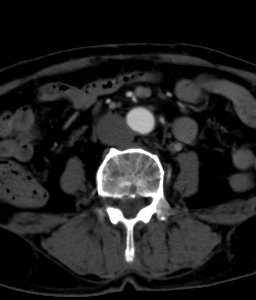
Transverse CT angiography image through the abdomen.
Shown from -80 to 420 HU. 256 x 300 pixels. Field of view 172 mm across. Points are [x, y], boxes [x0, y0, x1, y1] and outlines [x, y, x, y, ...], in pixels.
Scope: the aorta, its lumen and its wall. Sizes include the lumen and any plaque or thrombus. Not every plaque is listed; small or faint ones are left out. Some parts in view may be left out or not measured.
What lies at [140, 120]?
Lumen of the abdominal aorta.
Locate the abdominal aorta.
Outline [137, 108, 145, 109, 153, 118, 153, 125, 147, 132, 135, 130, 127, 122, 128, 114].
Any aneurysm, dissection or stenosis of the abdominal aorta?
Not aneurysmal, dissected or narrowed.
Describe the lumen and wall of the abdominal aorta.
Lumen: near 280 HU.
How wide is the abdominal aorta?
19 x 16 mm.